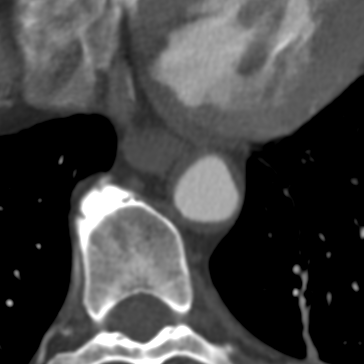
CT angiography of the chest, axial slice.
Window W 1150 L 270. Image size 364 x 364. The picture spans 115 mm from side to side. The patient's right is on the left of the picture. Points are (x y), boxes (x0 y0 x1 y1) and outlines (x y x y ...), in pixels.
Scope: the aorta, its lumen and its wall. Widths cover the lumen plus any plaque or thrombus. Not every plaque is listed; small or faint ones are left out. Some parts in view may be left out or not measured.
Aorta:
Descending thoracic aorta (173 156 240 229): no aneurysm, dissection or stenosis, about 23 mm across. Contrast-filled lumen: outline (205 156 216 156 223 161 237 192 235 208 228 217 218 221 184 217 175 204 179 180), about 460 HU.
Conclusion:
No aneurysm, dissection or stenosis here.